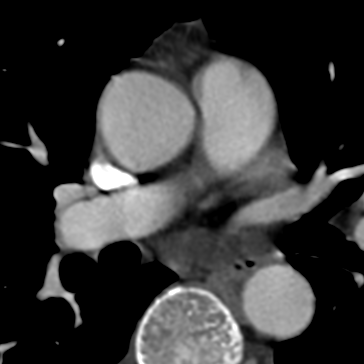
CT angiogram of the chest, axial slice.
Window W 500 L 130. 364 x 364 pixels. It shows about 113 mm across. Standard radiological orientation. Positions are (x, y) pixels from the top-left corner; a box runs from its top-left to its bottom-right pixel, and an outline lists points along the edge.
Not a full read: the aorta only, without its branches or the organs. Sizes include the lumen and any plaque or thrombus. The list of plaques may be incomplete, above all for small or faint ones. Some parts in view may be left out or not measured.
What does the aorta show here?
Ascending aorta outline (125, 74) (162, 80) (193, 111) (184, 143) (166, 159) (151, 163) (144, 170) (128, 168) (112, 152) (101, 128) (101, 104) (107, 89) (118, 76): not aneurysmal, dissected or narrowed, about 29 mm across. Contrast-filled lumen: about 190 HU.
Descending aorta outline (269, 266) (289, 268) (309, 290) (309, 318) (291, 334) (258, 329) (245, 311) (247, 284): not aneurysmal, dissected or narrowed, 22 x 20 mm.